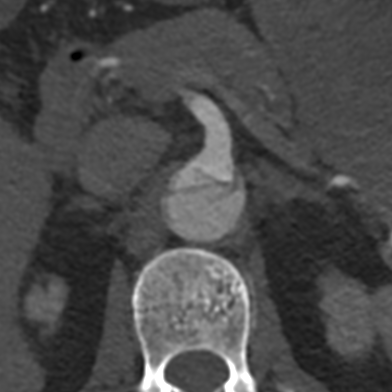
Axial CT angiography image of the abdomen.
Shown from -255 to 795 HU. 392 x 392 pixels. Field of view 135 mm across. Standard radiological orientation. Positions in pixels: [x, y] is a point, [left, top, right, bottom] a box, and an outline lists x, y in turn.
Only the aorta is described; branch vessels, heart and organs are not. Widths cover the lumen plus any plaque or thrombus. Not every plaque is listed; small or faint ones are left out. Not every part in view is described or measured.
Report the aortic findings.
Abdominal aorta [168, 155, 243, 238]: dissected, with a true and a false lumen, measuring 30 by 25 mm. True lumen: [214, 167], along the anterior wall. False lumen: [202, 216], along the posterior wall, near 280 HU.